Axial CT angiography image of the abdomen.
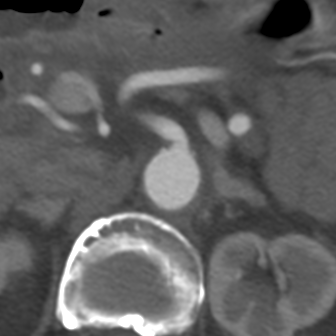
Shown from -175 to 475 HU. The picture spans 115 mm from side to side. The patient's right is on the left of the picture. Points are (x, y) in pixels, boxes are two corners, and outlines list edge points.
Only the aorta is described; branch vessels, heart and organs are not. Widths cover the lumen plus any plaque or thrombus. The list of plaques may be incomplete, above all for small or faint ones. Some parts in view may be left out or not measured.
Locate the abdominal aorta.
Outline (167, 151) (188, 153) (198, 171) (192, 196) (180, 206) (163, 206) (156, 202) (146, 185) (148, 166) (156, 156).
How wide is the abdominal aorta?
Diameter about 19 mm.
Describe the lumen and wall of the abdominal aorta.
Lumen: about 280 HU.
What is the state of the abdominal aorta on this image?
Not aneurysmal, dissected or narrowed.